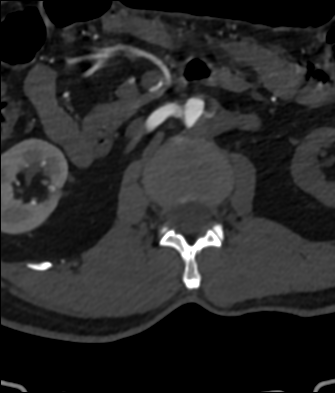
CT angiography of the abdomen, axial slice.
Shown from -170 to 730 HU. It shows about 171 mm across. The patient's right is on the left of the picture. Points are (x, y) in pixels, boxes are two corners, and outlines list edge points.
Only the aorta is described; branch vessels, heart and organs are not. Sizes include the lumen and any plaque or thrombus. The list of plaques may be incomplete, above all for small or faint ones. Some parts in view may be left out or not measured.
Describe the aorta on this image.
Abdominal aorta: (185, 97)-(222, 134)
- finding: dissection
- size: 21 x 19 mm
- true lumen: outline (190, 98) (202, 100) (203, 108) (189, 127) (185, 122) (185, 105), along the right anterior wall
- false lumen: outline (203, 97) (211, 97) (222, 106) (222, 118) (216, 133) (195, 134) (190, 129) (204, 108), on the left posterior side, about 60 HU